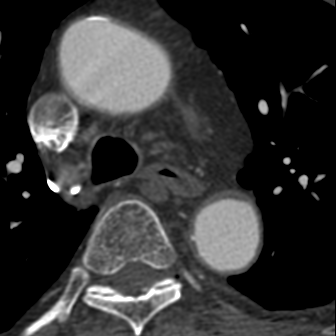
Transverse CT angiography image through the chest.
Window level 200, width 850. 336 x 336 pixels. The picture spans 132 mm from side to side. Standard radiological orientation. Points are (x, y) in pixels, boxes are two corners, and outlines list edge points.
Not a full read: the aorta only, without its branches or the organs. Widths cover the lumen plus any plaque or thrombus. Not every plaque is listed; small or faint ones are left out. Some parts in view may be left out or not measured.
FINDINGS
Ascending aorta (61, 16)-(170, 112): borderline in width, below aneurysm size; no dissection or stenosis, about 35 mm wide, cut at a slant.
Descending thoracic aorta (188, 191)-(259, 270): no aneurysm, dissection or stenosis, about 30 mm across. Non-calcified wall material: outline (209, 196) (213, 202) (199, 210) (194, 220) (194, 231) (189, 236) (188, 227) (193, 210), along the right anterior wall.
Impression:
Borderline calibre of the ascending aorta. Atherosclerosis, with non-calcified plaque or thrombus.